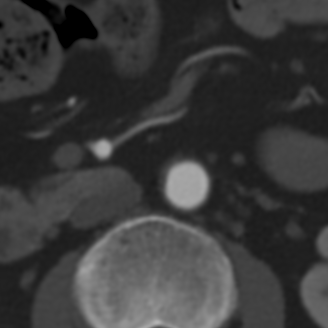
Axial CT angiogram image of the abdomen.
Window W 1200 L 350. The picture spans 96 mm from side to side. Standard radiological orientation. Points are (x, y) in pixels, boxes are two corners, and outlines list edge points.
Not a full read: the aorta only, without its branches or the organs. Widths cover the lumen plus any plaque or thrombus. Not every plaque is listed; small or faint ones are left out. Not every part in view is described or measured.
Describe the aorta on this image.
Abdominal aorta: (165, 162)-(207, 209)
- finding: not aneurysmal, dissected or narrowed
- size: measuring 14 by 12 mm
- lumen: near 520 HU